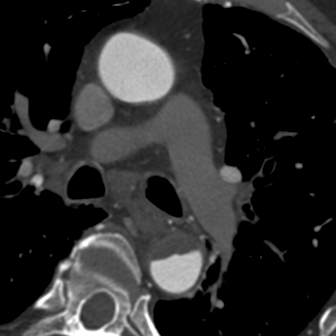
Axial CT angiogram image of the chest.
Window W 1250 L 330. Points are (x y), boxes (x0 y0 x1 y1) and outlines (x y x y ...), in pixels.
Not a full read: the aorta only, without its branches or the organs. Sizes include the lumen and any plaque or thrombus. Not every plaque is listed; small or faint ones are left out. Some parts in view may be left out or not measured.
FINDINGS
Proximal ascending aorta (99 33 172 101): no aneurysm, dissection or stenosis.
Descending thoracic aorta (148 230 203 291): non-enhancing wall thickening beside the lumen. Lumen: outline (196 250 201 256 201 265 191 286 183 291 168 291 157 284 151 274 152 261 170 258 173 254 183 256), on the posterior side, 60% of the cross-section, near 620 HU. Wall thickening: outline (174 230 192 236 199 249 183 255 173 253 170 257 150 262 148 256 153 242 159 236), along the anterior wall.
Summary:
Non-enhancing wall thickening of the descending thoracic aorta.